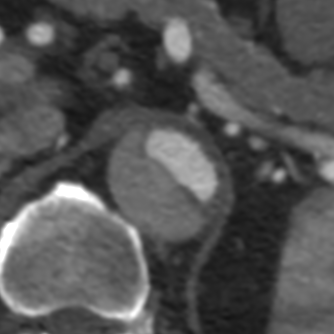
Axial CT angiogram image of the aorta.
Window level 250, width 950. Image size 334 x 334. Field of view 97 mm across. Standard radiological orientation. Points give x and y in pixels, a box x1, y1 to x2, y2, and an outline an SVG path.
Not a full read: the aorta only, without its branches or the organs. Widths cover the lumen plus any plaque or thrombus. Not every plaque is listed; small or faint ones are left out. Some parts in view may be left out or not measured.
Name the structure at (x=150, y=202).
False lumen of the aorta.
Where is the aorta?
x1=111 y1=127 x2=218 y2=238.
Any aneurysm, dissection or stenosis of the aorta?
Dissection, with two lumens.
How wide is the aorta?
34 x 30 mm.
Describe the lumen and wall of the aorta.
True lumen: outline M152 127L183 131L186 146L190 150L202 147L216 164L218 190L211 201L202 202L181 183L168 186L165 179L171 176L163 170L155 172L159 165L155 160L149 166L141 162L143 155L134 146V136Z, on the left anterior side. False lumen: outline M129 133L140 162L158 173L180 202L202 212L204 222L192 227L191 234L162 238L125 213L111 170L120 165L113 154L120 153L117 147Z, on the right posterior side, near 180 HU. Non-calcified wall material: outline M176 184L207 203V208L199 211L192 206L175 192Z, on the left posterior side, near 90 HU.